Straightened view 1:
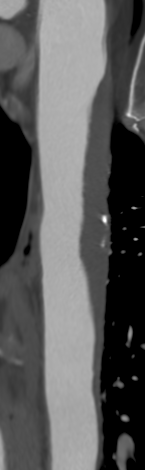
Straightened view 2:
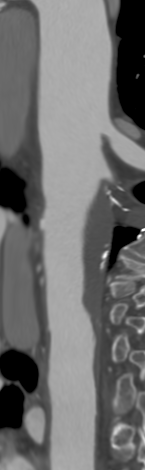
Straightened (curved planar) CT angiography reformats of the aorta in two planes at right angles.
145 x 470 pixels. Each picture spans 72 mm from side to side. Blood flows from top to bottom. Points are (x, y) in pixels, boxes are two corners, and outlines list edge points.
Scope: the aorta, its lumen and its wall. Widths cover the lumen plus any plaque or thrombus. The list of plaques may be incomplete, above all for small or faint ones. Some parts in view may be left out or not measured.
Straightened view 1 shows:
Ascending aorta (36, 0)-(106, 78): no dissection or stenosis seen; the true width is hard to judge on this cut, greatest width here about 34 mm.
Aorta from the ascending part to the descending thoracic part (35, 66)-(113, 425): non-enhancing wall thickening beside the lumen, up to about 36 mm wide on this picture, over about 18 cm. Contrast-filled lumen: outline (102, 66) (105, 70) (90, 108) (82, 171) (84, 216) (79, 234) (79, 257) (88, 281) (94, 325) (92, 394) (95, 410) (51, 425) (44, 383) (44, 303) (39, 248) (43, 199) (36, 123) (38, 82) (40, 77) (100, 69). Wall thickening: outline (106, 69) (112, 79) (113, 101) (105, 173) (110, 181) (107, 206) (100, 211) (107, 223) (101, 235) (108, 247) (107, 279) (102, 291) (102, 347) (95, 370) (95, 325) (86, 267) (80, 257) (80, 234) (91, 108); (95, 385).
Descending aorta (49, 412)-(100, 469): not aneurysmal, dissected or narrowed, greatest width here about 24 mm.
Conclusion:
Non-enhancing wall thickening of the ascending aorta, aortic arch and descending aorta.